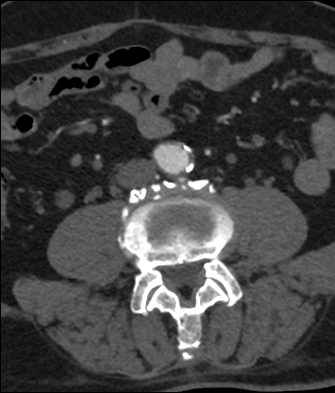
CT angiogram of the abdomen, axial slice.
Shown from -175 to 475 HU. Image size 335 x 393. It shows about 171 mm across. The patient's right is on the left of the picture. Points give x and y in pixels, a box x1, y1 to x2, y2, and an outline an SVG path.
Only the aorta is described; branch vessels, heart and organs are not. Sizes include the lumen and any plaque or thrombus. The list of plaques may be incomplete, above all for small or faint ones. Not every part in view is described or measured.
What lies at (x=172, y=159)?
Contrast-filled lumen of the abdominal aorta.
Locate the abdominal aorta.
Outline M173 140H180L192 151L193 165L189 169L169 172L159 163V154Z.
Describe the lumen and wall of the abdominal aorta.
Contrast-filled lumen: outline M169 145H175L185 151L188 156V162L184 168L177 172H169L159 163V154Z, near 280 HU. Non-calcified wall material: (x=174, y=142), on the anterior side, about 70 HU. Wall calcification: (x=186, y=148), along the left anterior wall; (x=189, y=168), along the left posterior wall.
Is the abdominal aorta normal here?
Single lumen, without aneurysm or stenosis.
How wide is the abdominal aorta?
Diameter about 17 mm.